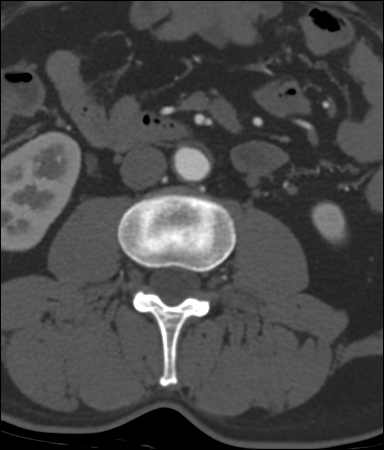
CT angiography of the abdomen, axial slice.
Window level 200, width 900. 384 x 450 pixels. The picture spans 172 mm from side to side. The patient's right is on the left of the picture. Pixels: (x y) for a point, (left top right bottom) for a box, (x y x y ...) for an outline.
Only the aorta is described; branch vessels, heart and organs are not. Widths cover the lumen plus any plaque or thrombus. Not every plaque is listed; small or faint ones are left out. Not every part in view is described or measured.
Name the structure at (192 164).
Patent lumen of the abdominal aorta.
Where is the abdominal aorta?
Outline (186 141 203 144 212 155 212 170 202 180 180 179 170 169 171 150 177 144).
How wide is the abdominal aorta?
20 x 18 mm.
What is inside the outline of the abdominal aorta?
Patent lumen: (192 164). Non-calcified wall material: outline (186 141 203 144 210 151 212 161 198 149 184 146), along the left anterior wall.
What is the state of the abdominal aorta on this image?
Single lumen, without aneurysm or stenosis.